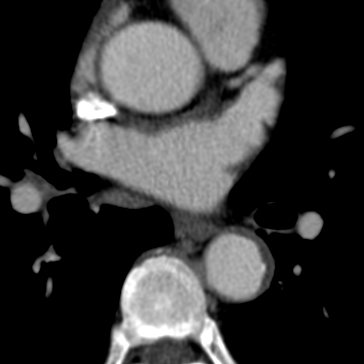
Axial CT angiogram image of the chest.
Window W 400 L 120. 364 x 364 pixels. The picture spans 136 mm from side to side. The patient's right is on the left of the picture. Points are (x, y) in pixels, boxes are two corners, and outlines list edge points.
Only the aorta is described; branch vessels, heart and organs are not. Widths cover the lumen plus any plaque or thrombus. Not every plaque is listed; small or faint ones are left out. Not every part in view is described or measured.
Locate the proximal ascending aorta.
Outline (142, 23) (160, 23) (176, 30) (191, 44) (199, 59) (198, 81) (194, 90) (183, 103) (169, 110) (141, 110) (116, 101) (102, 80) (102, 54) (109, 39) (129, 25).
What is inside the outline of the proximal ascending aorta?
Lumen: about 180 HU.
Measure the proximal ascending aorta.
37 x 33 mm.
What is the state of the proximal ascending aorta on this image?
Borderline calibre; not dissected or narrowed.
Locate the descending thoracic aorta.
Outline (226, 230) (251, 231) (268, 248) (273, 260) (273, 279) (268, 289) (256, 299) (223, 299) (204, 279) (204, 250) (215, 235).
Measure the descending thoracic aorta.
Measuring 28 by 26 mm.
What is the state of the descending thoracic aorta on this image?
Single lumen, without aneurysm or stenosis.
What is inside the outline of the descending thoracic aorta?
Lumen: outline (231, 234) (251, 240) (257, 246) (262, 262) (263, 274) (259, 287) (248, 297) (240, 299) (220, 293) (211, 286) (206, 268) (211, 244) (222, 235), near 190 HU. Non-calcified wall material: outline (235, 230) (251, 231) (257, 235) (273, 260) (271, 284) (256, 299) (251, 296) (260, 287) (267, 266) (262, 261) (258, 246) (251, 239) (235, 234), on the left side, near 20 HU.